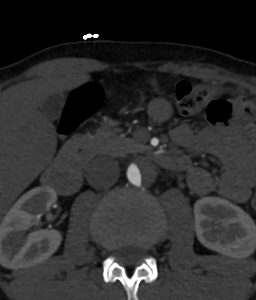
Axial CT angiogram image of the abdomen.
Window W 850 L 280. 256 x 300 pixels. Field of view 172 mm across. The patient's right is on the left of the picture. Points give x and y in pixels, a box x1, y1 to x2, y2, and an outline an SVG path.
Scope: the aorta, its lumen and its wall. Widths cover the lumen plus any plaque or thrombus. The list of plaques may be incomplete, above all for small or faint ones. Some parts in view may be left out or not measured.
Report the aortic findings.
Abdominal aorta: outline M138 158H148L157 167V177L148 186H138L128 181V167Z
- finding: dissection
- size: measuring 21 by 19 mm
- true lumen: outline M132 163L138 168L141 177L140 184L138 185L131 183L127 177L128 167Z, along the right wall, about 410 HU
- non-calcified plaque or thrombus: outline M138 158H148L157 167V177L148 186L140 185L142 178L140 170L133 162Z, along the left wall, near 60 HU